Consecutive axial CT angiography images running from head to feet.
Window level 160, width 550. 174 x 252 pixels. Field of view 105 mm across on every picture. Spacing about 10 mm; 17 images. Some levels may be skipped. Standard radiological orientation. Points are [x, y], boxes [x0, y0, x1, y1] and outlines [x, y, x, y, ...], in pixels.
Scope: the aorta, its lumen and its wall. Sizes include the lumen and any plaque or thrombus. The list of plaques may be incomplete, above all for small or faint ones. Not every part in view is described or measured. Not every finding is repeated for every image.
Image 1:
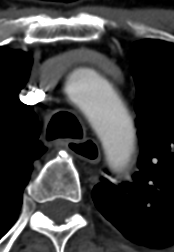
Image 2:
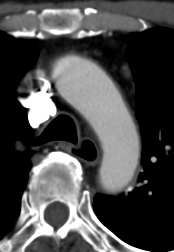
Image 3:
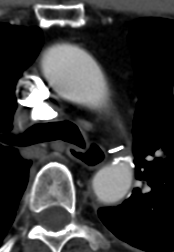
Image 2. Aortic arch outline [67, 57, 78, 57, 87, 60, 104, 73, 117, 90, 136, 131, 138, 140, 137, 162, 130, 179, 120, 188, 109, 189, 102, 183, 101, 167, 104, 157, 102, 141, 91, 122, 60, 93, 57, 87, 57, 80, 53, 76, 53, 70, 62, 58]: single lumen, without aneurysm or stenosis, cut lengthwise, about 27 mm wide.
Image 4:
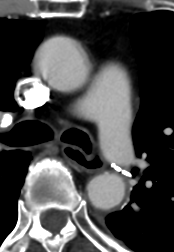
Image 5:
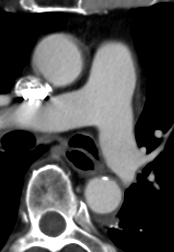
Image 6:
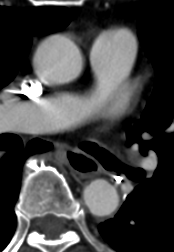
Image 4. Ascending aorta [37, 38, 86, 89]: single lumen, without aneurysm or stenosis, 33 x 29 mm. Descending aorta [89, 172, 123, 208]: no aneurysm, dissection or stenosis, about 22 mm across.
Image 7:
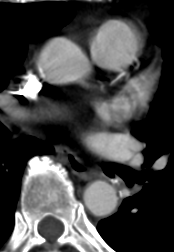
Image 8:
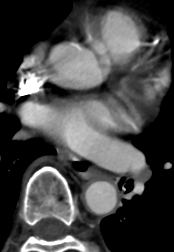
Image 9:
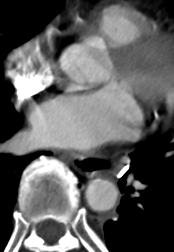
Image 8. Descending aorta [83, 178, 121, 215]: no aneurysm, dissection or stenosis, diameter about 24 mm. Contrast-filled lumen: [102, 201]. Non-calcified plaque or thrombus: [118, 193], around most of the circumference.
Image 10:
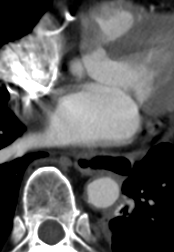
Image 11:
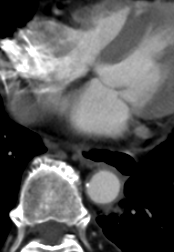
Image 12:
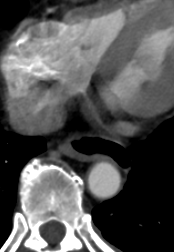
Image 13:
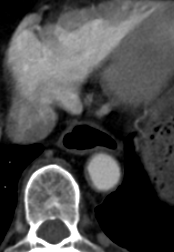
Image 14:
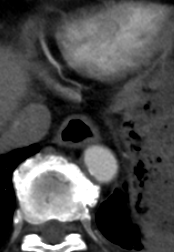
Image 12. Descending aorta [89, 163, 119, 195]: not aneurysmal, dissected or narrowed, diameter about 19 mm.
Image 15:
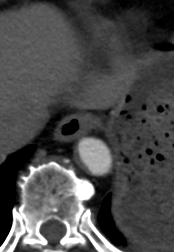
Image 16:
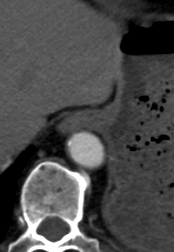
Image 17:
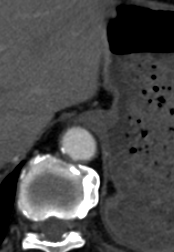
Image 17. Aorta [63, 129, 93, 158]: no aneurysm, dissection or stenosis, 20 x 18 mm.
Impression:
No aneurysm, dissection or stenosis on these images. Atherosclerosis, with calcified and non-calcified wall material.